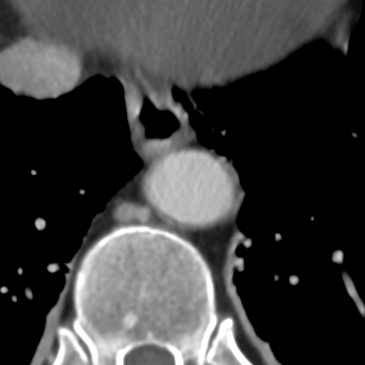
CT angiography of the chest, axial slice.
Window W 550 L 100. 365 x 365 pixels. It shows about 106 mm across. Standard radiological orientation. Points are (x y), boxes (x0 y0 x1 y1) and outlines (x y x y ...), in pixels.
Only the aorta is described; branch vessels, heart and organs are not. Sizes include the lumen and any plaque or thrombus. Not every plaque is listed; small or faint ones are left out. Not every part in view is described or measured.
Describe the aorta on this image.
Descending aorta (147 152 229 222): not aneurysmal, dissected or narrowed, short axis about 21 mm (oblique cut). Contrast-filled lumen: near 220 HU.